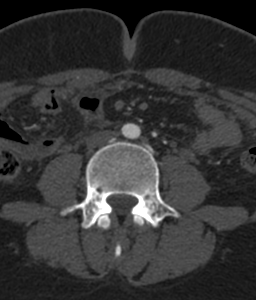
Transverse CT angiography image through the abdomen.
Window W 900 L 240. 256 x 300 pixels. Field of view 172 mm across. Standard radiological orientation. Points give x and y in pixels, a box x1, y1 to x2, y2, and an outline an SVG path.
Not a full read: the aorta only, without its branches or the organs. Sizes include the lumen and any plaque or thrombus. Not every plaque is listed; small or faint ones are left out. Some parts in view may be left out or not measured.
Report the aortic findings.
Abdominal aorta outline M127 124H133L139 129V133L135 137L126 136L123 133V127Z: normal, 12 x 9 mm.